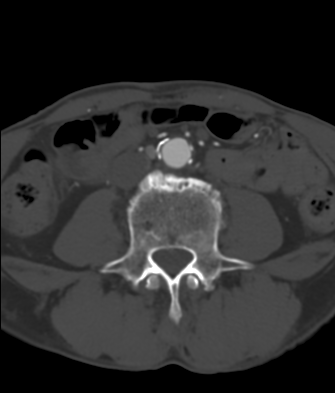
CT angiogram of the abdomen, axial slice.
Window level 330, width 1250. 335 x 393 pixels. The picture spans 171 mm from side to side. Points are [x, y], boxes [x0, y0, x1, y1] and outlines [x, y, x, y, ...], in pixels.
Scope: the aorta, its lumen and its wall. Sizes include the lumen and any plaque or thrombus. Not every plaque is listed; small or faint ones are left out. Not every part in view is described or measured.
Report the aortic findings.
Abdominal aorta: [156, 138, 193, 168]
- finding: no aneurysm, dissection or stenosis
- size: short axis about 16 mm (oblique cut)
- contrast-filled lumen: outline [173, 138, 185, 139, 184, 148, 191, 153, 190, 158, 184, 160, 182, 162, 184, 165, 180, 168, 166, 165, 160, 152, 160, 148], near 480 HU
- wall calcification: [162, 142], along the right wall